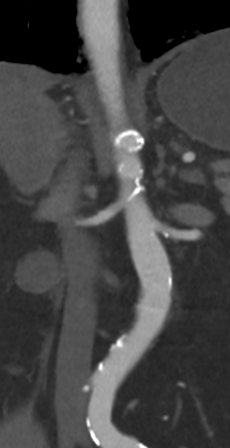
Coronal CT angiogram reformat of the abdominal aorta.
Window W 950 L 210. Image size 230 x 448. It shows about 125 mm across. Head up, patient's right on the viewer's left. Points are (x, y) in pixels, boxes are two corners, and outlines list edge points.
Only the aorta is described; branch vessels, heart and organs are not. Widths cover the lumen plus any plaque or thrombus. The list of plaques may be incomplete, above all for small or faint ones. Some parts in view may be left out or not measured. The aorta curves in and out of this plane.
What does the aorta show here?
Aorta from the descending thoracic part to the diaphragm outline (84, 0) (114, 0) (116, 44) (120, 45) (122, 50) (116, 53) (123, 55) (123, 65) (118, 69) (120, 88) (117, 90) (119, 97) (114, 99) (119, 100) (118, 109) (111, 108) (111, 103) (100, 85) (99, 77) (101, 73) (98, 72) (85, 30): no aneurysm, dissection or stenosis, cut off-center by this plane. Non-calcified wall material: outline (118, 54) (123, 55) (123, 65) (120, 68) (117, 67) (118, 64) (115, 60).
Abdominal aorta outline (120, 130) (133, 130) (144, 138) (138, 152) (133, 154) (139, 163) (139, 168) (142, 169) (140, 180) (121, 178) (118, 172) (117, 166) (121, 159) (119, 157) (120, 152) (114, 148) (114, 140) (110, 138) (110, 135) (116, 135): not aneurysmal, dissected or narrowed, only partly in this plane. Patent lumen: (130, 168), about 330 HU. Wall calcification: (137, 180); (141, 140).
Abdominal aorta outline (134, 183) (143, 186) (137, 197) (159, 225) (154, 233) (172, 288) (147, 348) (115, 386) (109, 414) (90, 419) (93, 390) (83, 389) (84, 384) (113, 344) (135, 329) (145, 295) (132, 255) (128, 209) (120, 203): single lumen, without aneurysm or stenosis, only partly in this plane. Wall calcification: (100, 367); (119, 343); (137, 190); (169, 280).